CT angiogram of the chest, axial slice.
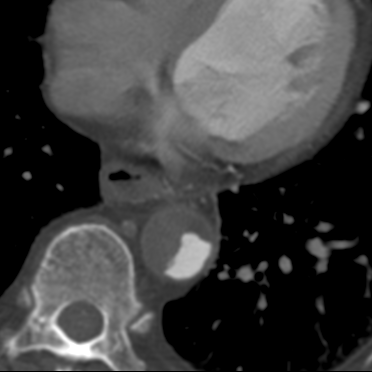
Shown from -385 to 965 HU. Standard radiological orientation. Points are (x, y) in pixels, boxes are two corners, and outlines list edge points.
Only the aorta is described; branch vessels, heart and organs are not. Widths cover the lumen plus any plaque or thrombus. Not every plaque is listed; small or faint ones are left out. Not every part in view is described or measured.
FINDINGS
Descending aorta outline (169, 213) (182, 213) (196, 220) (209, 244) (209, 253) (200, 269) (190, 277) (174, 277) (155, 268) (145, 251) (145, 237) (152, 223): non-enhancing thickening of the wall that narrows the lumen. Patent lumen: outline (185, 234) (194, 234) (208, 243) (209, 253) (200, 269) (190, 277) (174, 277) (168, 270) (182, 247), along the left posterior wall, 35% of the cross-section. Wall thickening: outline (169, 213) (182, 213) (196, 220) (204, 230) (205, 239) (185, 233) (172, 265) (162, 272) (148, 258) (145, 237) (152, 223), on the right anterior side.
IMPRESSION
Non-enhancing wall thickening of the descending aorta.